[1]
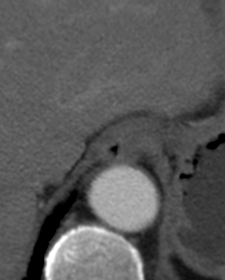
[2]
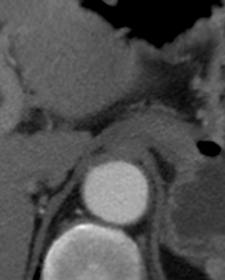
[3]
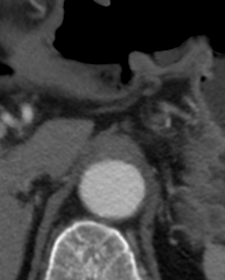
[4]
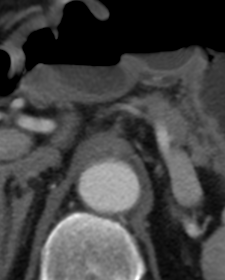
Consecutive axial CT angiography images running from head to feet.
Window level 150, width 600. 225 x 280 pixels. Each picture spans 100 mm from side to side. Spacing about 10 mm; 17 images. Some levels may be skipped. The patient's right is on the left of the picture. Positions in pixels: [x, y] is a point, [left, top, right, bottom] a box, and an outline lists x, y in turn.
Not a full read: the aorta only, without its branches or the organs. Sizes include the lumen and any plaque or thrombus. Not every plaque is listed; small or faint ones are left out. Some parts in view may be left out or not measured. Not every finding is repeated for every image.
Image 3. Aorta [82, 160, 142, 215]: single lumen, without aneurysm or stenosis, diameter about 26 mm.
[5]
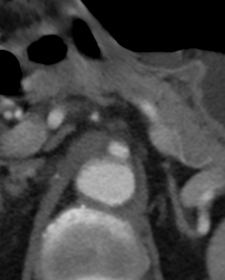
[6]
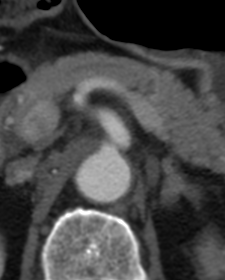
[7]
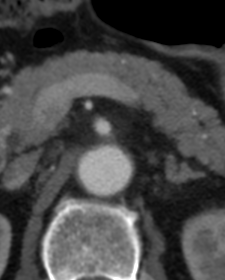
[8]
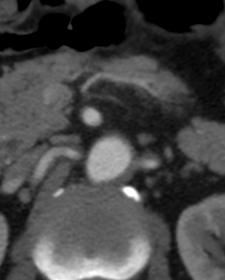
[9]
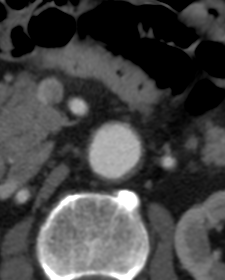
Image 9. Abdominal aorta [85, 121, 145, 182]: mildly dilated, about 27 mm across. Patent lumen: [114, 151]. Non-calcified wall material: [90, 140], on the right side; [132, 171], along the left posterior wall.
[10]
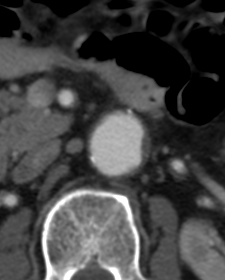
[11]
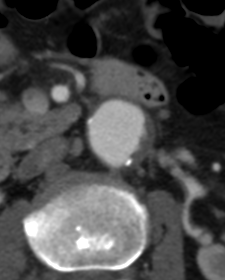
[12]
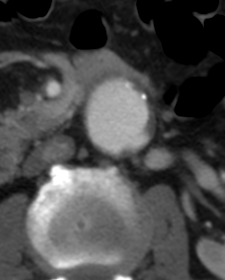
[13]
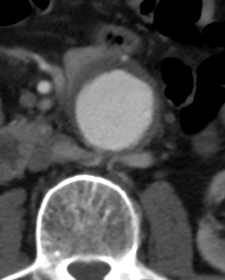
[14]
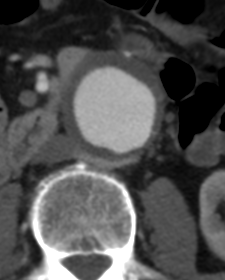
Image 14. Abdominal aorta [60, 50, 166, 156]: aneurysmal, about 47 mm across. Patent lumen: [114, 110]. Non-calcified wall material: [135, 67], nearly circumferential.
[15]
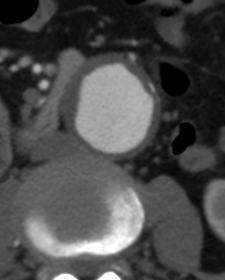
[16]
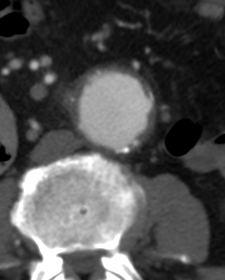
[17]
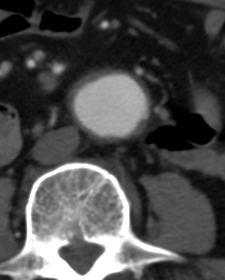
Image 17. Abdominal aorta [69, 65, 151, 141]: aneurysmal, about 36 mm across. Patent lumen: [111, 105]. Non-calcified wall material: [93, 75], nearly circumferential.
IMPRESSION
Aneurysm of the abdominal aorta, seen from images 10 to 17, widest on image 14 (short axis about 47 mm). Calcified plaque and non-calcified plaque or thrombus.